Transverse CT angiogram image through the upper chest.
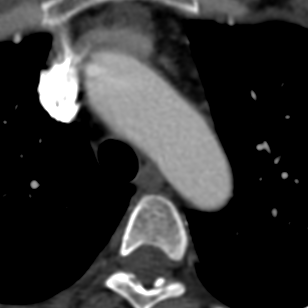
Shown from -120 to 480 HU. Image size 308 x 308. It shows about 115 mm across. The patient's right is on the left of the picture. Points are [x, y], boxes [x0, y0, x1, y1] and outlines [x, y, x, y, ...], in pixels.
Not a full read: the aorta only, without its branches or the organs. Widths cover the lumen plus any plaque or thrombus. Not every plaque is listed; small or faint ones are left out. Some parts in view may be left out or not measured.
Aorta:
Aortic arch outline [101, 51, 119, 51, 146, 65, 206, 123, 226, 161, 229, 177, 229, 192, 218, 205, 200, 206, 182, 194, 158, 164, 139, 145, 119, 133, 90, 102, 84, 66, 95, 53]: normal, seen along its length, about 25 mm in width. Lumen: about 260 HU.
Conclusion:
Normal aorta here.